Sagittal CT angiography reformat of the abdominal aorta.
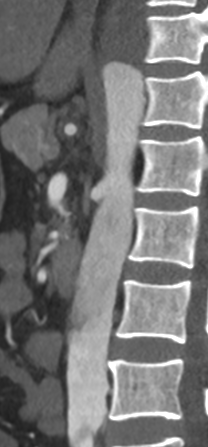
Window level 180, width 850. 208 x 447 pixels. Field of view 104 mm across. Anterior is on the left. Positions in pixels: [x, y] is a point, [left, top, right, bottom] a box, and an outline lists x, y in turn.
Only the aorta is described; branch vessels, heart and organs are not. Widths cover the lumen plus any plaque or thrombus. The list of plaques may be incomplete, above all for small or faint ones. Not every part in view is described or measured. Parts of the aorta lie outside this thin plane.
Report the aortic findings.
Aorta from the descending thoracic part to the abdominal part outline [110, 0, 144, 0, 139, 13, 145, 32, 137, 41, 144, 46, 145, 69, 139, 71, 145, 102, 130, 162, 129, 254, 117, 280, 107, 342, 106, 409, 99, 426, 84, 428, 68, 426, 66, 333, 100, 206, 98, 184, 107, 169, 99, 35]: dissected, though this cut is not the best view of it, cut off-center by this plane. True lumen: [78, 298]. False lumen: [100, 281], near 310 HU. Non-calcified plaque or thrombus: outline [69, 315, 77, 316, 81, 328, 73, 328, 71, 331, 68, 329]; outline [110, 0, 144, 0, 139, 4, 142, 9, 139, 13, 144, 23, 141, 34, 143, 37, 137, 41, 143, 46, 140, 54, 142, 69, 115, 60, 104, 64, 100, 57, 99, 53, 103, 46, 99, 35, 106, 26, 107, 14, 111, 13, 109, 12].